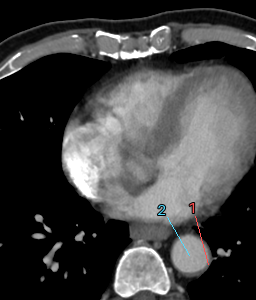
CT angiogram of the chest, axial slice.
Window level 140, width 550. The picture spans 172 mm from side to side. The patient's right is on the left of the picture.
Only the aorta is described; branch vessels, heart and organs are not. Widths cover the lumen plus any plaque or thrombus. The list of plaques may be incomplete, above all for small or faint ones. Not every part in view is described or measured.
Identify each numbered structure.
1. Non-calcified plaque or thrombus in the descending aorta.
2. Contrast-filled lumen of the descending aorta.
No aneurysm, dissection or stenosis here. Atherosclerosis, with non-calcified plaque or thrombus.